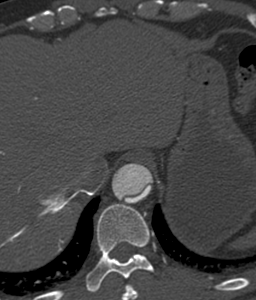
Transverse CT angiography image through the aorta.
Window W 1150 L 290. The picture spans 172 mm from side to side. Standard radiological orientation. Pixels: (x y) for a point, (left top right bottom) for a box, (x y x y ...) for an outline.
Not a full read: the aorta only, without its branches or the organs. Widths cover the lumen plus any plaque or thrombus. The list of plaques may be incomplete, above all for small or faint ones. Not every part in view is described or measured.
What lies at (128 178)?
False lumen of the aorta.
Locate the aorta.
(112 163 152 203).
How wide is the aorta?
Measuring 28 by 26 mm.
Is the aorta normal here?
Dissection.
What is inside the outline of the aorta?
True lumen: (133 200), on the left posterior side, near 540 HU. False lumen: outline (131 163 136 163 145 167 151 174 152 182 148 182 140 191 129 193 119 199 114 194 112 188 113 177 118 169), about 370 HU.